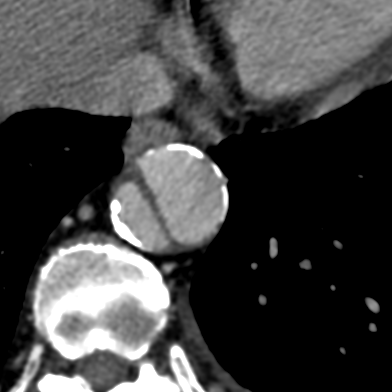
Axial CT angiography image of the aorta.
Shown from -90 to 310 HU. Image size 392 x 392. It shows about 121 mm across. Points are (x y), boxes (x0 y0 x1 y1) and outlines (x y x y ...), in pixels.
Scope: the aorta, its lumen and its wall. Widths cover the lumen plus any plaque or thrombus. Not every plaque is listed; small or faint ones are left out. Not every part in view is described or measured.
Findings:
Aorta (111 143 227 255): dissection, with two lumens, 37 x 32 mm. True lumen: (138 217), on the right posterior side. False lumen: outline (172 150 198 158 208 168 205 182 212 174 219 179 216 185 221 191 219 222 197 242 181 242 170 233 157 196 137 163 142 156), on the left anterior side, about 160 HU. Non-calcified plaque or thrombus: (137 178), on the right anterior side. Calcified plaque: (115 206), on the right posterior side; (150 152), on the anterior side; (193 151), on the left anterior side.
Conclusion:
Dissection of the aorta. Aortic wall calcification.